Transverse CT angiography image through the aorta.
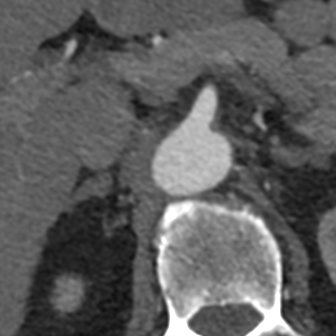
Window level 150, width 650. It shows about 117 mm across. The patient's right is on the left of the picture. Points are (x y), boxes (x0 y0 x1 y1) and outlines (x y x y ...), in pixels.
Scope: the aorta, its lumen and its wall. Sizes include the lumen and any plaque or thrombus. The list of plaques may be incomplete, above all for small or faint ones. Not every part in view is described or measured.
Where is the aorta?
(153 121 231 205).
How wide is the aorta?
About 24 mm wide, cut at a slant.
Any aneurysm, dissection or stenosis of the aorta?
Not aneurysmal, dissected or narrowed.
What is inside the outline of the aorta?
Contrast-filled lumen: about 290 HU.